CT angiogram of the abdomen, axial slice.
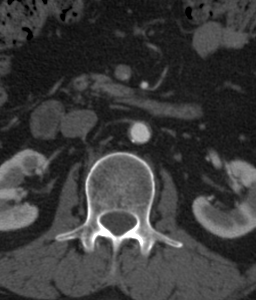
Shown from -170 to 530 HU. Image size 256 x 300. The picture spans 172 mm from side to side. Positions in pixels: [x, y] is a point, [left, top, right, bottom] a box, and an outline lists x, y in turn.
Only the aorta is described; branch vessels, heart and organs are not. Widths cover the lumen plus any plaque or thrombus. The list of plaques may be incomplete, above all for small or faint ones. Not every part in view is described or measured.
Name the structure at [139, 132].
Contrast-filled lumen of the abdominal aorta.
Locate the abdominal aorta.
[131, 123, 149, 141].
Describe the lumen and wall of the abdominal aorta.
Contrast-filled lumen: near 300 HU.
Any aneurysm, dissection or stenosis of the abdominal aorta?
Single lumen, without aneurysm or stenosis.
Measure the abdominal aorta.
14 x 13 mm.